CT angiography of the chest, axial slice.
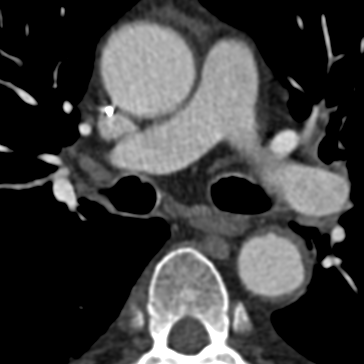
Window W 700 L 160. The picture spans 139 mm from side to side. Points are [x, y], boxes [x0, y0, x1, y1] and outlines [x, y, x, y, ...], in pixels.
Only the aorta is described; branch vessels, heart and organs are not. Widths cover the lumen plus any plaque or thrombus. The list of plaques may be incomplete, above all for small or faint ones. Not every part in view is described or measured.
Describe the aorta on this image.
Ascending aorta outline [135, 24, 156, 24, 163, 30, 169, 30, 190, 51, 193, 79, 188, 93, 172, 111, 153, 116, 124, 111, 112, 99, 105, 85, 101, 62, 108, 40, 122, 28]: slightly wide (borderline), with no dissection or stenosis, measuring 36 by 35 mm. Patent lumen: about 290 HU.
Descending aorta outline [261, 228, 285, 229, 296, 236, 307, 251, 309, 273, 300, 289, 282, 304, 264, 302, 240, 276, 241, 249, 247, 238]: no aneurysm, dissection or stenosis, measuring 30 by 26 mm. Patent lumen: [270, 265], near 280 HU. Non-calcified wall material: outline [293, 290, 295, 294, 282, 304, 268, 304, 258, 297, 259, 294, 279, 296], on the posterior side; outline [261, 228, 282, 228, 296, 236, 307, 251, 309, 273, 303, 274, 301, 256, 288, 239, 272, 232, 261, 237, 251, 236], on the left anterior side.